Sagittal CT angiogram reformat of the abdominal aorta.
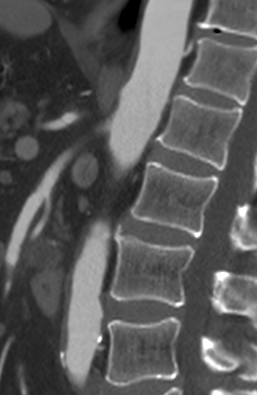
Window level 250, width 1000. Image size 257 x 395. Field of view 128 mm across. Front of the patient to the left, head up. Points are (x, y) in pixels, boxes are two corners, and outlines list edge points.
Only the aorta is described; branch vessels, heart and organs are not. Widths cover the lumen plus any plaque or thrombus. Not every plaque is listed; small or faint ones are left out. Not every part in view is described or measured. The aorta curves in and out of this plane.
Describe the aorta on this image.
[{"segment": "aorta from the descending thoracic part to the abdominal part", "location": "outline (150, 0) (190, 0) (182, 45) (183, 54) (178, 60) (155, 127) (148, 134) (137, 156) (131, 162) (121, 162) (115, 155) (111, 144) (112, 131) (110, 128) (116, 116) (115, 113) (120, 108) (124, 88) (135, 71) (141, 49) (145, 14)", "finding": "no aneurysm, dissection or stenosis", "size": "greatest width here about 21 mm"},
{"segment": "abdominal aorta", "location": "outline (92, 215) (104, 215) (100, 221) (108, 233) (96, 296) (103, 331) (86, 371) (72, 372) (61, 366) (58, 355) (62, 321) (70, 312) (65, 283) (73, 260) (84, 255) (77, 248) (85, 225) (95, 219)", "finding": "not aneurysmal, dissected or narrowed", "size": "greatest width here about 19 mm", "lumen": "(84, 314)", "non-calcified plaque or thrombus": "(65, 336); (69, 282); (89, 231)", "wall calcification": "(98, 339)"}]